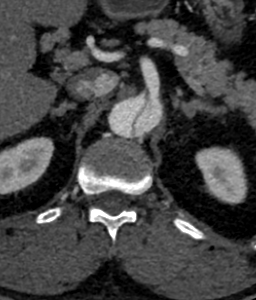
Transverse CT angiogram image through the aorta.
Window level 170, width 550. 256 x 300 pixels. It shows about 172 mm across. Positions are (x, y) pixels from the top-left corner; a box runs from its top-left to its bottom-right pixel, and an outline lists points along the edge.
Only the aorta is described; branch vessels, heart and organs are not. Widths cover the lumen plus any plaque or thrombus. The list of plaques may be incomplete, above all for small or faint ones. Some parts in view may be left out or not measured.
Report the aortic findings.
[{"segment": "aorta", "location": "(109, 94)-(160, 136)", "finding": "dissection, with two lumens", "size": "about 26 mm wide, cut at a slant", "true lumen": "(148, 119), on the left side, near 260 HU", "false lumen": "outline (138, 96) (143, 96) (144, 105) (132, 120) (130, 125) (130, 136) (117, 133) (111, 127) (109, 121) (113, 108) (125, 100) (134, 99), on the right side, about 280 HU"}]